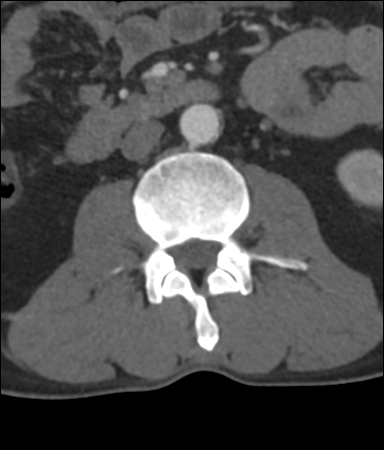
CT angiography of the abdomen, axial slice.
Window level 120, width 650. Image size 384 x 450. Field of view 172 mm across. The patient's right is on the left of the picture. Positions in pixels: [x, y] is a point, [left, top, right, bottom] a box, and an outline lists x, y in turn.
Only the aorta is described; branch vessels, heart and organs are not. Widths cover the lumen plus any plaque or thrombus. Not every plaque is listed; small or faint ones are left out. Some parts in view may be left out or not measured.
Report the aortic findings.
Abdominal aorta [182, 105, 216, 143]: not aneurysmal, dissected or narrowed, 18 x 16 mm. Lumen: near 240 HU.